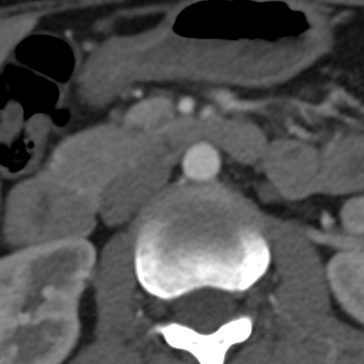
Axial CT angiography image of the abdomen.
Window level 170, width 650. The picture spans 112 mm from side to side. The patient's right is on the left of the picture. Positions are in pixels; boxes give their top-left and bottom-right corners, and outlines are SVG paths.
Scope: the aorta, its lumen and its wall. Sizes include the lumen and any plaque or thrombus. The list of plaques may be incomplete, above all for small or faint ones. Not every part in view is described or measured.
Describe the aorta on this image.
Abdominal aorta: x1=185 y1=144 x2=219 y2=180
- finding: unremarkable
- size: measuring 11 by 11 mm